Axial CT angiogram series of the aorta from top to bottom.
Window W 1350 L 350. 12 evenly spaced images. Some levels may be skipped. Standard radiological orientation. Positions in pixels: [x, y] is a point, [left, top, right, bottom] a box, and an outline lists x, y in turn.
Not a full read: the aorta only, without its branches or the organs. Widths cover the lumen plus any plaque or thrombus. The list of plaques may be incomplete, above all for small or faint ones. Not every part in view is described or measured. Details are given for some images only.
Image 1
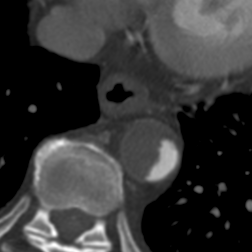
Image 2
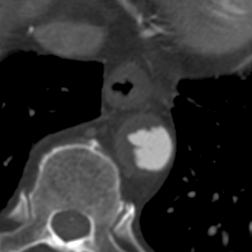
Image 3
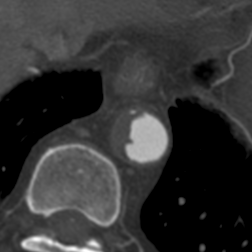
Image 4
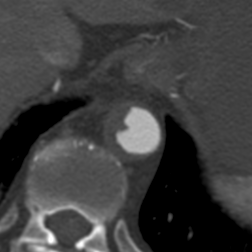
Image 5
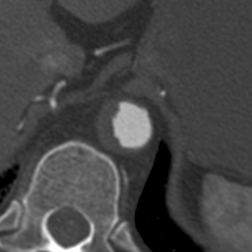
Image 5. Aorta [100, 101, 150, 151]: non-enhancing thickening of the wall. Contrast-filled lumen: [132, 126], on the left side, taking 65% of the vessel's area. Wall thickening: [108, 131], on the right side.
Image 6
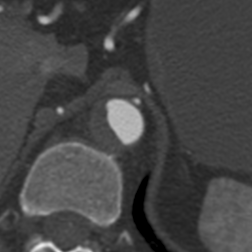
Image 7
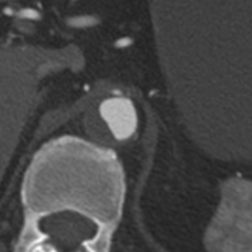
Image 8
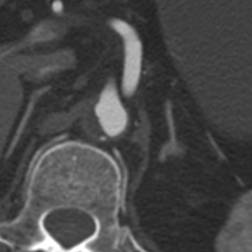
Image 7. Aorta [88, 98, 136, 144]: non-enhancing thickening of the wall. Contrast-filled lumen: [121, 117], along the left anterior wall, 60% of the cross-section. Wall thickening: [99, 128], on the right posterior side.
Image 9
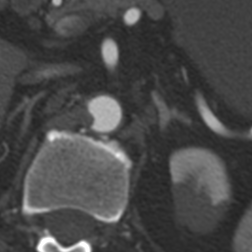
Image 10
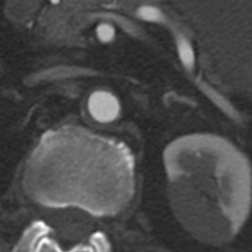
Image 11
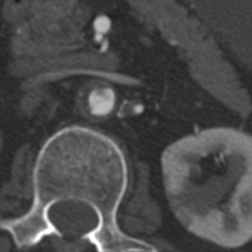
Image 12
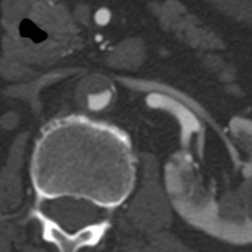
Image 10. Abdominal aorta [83, 92, 117, 127]: non-enhancing wall thickening beside the lumen. Contrast-filled lumen: [104, 107], 70% of the cross-section. Wall thickening: [89, 118], along the right posterior wall.
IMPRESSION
Non-enhancing wall thickening of the descending thoracic aorta and abdominal aorta, seen from images 1 to 12.